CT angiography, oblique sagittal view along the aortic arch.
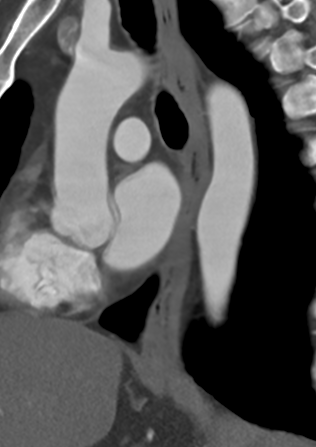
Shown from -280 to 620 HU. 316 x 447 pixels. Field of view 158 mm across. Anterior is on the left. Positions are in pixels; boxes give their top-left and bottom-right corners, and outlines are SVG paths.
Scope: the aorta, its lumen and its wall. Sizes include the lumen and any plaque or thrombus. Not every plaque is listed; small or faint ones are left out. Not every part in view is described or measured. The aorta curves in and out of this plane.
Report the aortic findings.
Aorta from the ascending part to the arch outline M92 47H107L116 52H131L144 67L142 82L115 113L105 143L107 201L112 217H51L56 196L54 183L56 105L74 65V50Z: not aneurysmal, dissected or narrowed, greatest width here about 31 mm.
Descending thoracic aorta outline M215 85H226L241 98L248 120L253 157L248 207L235 250L233 271L226 298L221 305V309L226 312H222L219 317L211 316L208 306L197 236V219L201 204L214 173V145L207 97Z: not aneurysmal, dissected or narrowed, up to about 23 mm wide on this picture.